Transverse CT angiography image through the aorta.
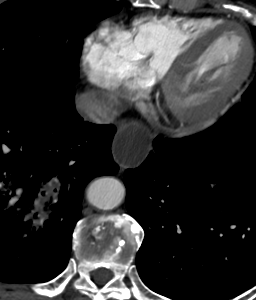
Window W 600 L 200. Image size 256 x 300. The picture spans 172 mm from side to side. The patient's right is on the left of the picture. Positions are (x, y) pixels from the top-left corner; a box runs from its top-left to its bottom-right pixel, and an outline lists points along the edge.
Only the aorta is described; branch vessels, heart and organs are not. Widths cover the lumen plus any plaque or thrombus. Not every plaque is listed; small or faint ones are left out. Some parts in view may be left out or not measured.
Findings:
Aorta outline (103, 177) (112, 177) (118, 180) (124, 188) (124, 194) (121, 201) (111, 209) (96, 210) (86, 200) (86, 189) (92, 182): single lumen, without aneurysm or stenosis, measuring 27 by 22 mm.
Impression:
No aneurysm, dissection or stenosis here.